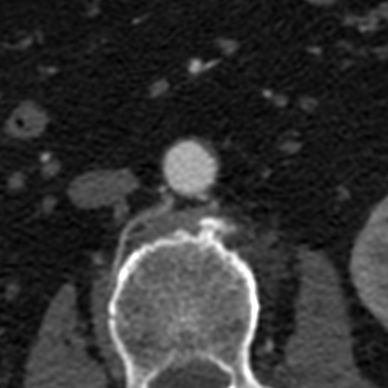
CT angiography of the abdomen, axial slice.
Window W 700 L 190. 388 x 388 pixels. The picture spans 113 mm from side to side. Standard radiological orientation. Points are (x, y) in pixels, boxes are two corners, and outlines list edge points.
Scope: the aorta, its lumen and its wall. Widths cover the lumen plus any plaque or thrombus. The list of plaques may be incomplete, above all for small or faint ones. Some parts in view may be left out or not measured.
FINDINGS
Abdominal aorta outline (182, 137) (200, 137) (215, 152) (215, 170) (210, 180) (193, 192) (175, 187) (165, 170) (167, 152): not aneurysmal, dissected or narrowed, about 16 mm across. Non-calcified wall material: (205, 147), on the left anterior side.
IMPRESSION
No aneurysm, dissection or stenosis here. Atherosclerosis, with non-calcified plaque or thrombus.